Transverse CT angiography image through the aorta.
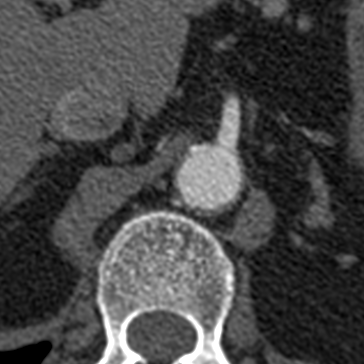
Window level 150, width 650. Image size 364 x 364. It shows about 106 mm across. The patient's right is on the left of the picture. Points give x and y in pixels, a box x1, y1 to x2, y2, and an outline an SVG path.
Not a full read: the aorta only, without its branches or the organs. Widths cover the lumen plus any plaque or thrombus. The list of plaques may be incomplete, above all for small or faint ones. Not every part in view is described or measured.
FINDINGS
Aorta x1=180 y1=145 x2=239 y2=206: single lumen, without aneurysm or stenosis, 19 x 18 mm.
IMPRESSION
No aneurysm, dissection or stenosis here.